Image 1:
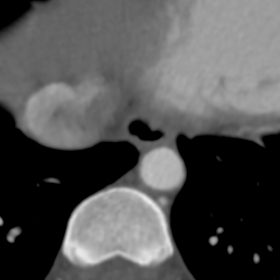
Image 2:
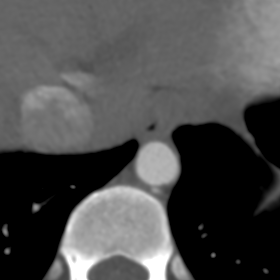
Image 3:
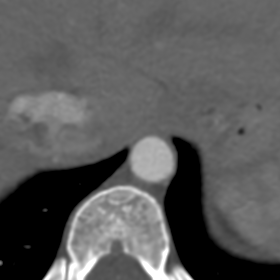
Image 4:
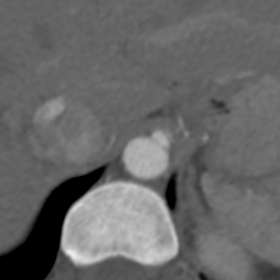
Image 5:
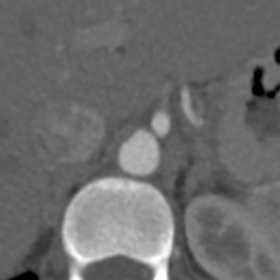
Axial CT angiography series of the aorta from top to bottom.
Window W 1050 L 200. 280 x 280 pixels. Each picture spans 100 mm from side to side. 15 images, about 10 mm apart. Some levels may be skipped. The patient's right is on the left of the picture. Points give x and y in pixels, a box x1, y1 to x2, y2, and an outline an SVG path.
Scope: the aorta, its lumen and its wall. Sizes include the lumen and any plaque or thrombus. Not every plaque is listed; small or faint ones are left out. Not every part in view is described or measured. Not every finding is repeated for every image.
Image 3. Aorta outline M145 137L160 139L172 155V171L159 181L143 179L132 168L133 147Z: unremarkable, 16 x 15 mm.
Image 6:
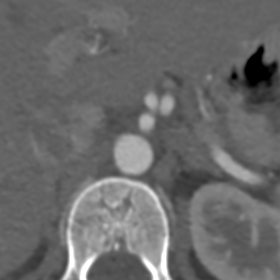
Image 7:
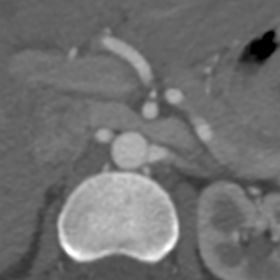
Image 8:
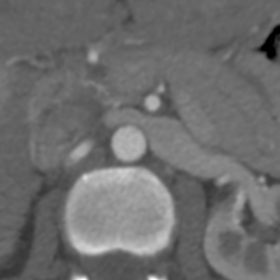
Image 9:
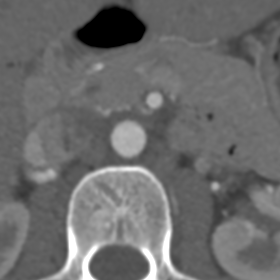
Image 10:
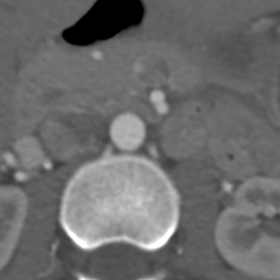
Image 6. Abdominal aorta outline M123 135H137L151 150L149 166L139 174H127L117 164L115 145Z: normal, diameter about 14 mm.
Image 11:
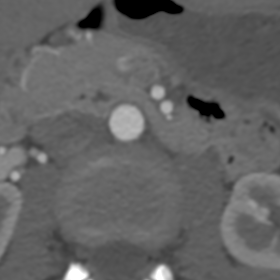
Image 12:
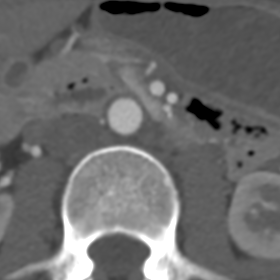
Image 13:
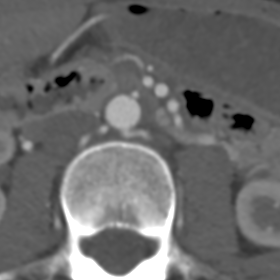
Image 13. Abdominal aorta outline M117 96H130L140 108L138 119L128 129L115 127L105 117L107 106Z: unremarkable, measuring 13 by 12 mm.
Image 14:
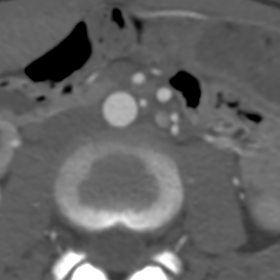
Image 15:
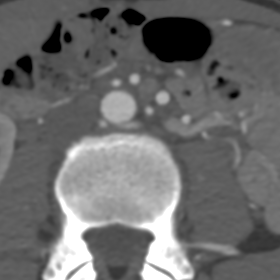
Image 14. Abdominal aorta outline M115 92L128 94L136 104V114L126 125H113L103 115L105 100Z: unremarkable, measuring 12 by 12 mm.
Summary:
Normal aorta on these images.